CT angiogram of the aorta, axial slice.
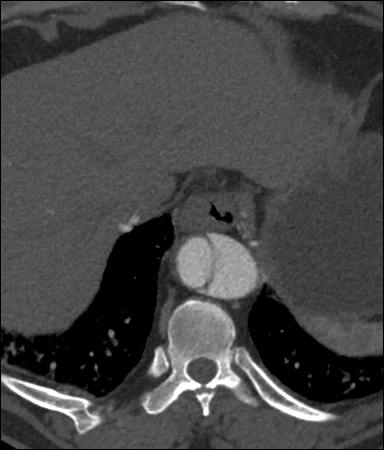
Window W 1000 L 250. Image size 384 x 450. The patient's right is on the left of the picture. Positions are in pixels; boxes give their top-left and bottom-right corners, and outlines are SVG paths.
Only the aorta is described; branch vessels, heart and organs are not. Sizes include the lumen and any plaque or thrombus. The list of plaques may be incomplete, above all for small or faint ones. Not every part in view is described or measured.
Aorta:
Aorta x1=176 y1=233 x2=266 y2=299: dissection, with two lumens. True lumen: (x=194, y=257), on the right side, near 390 HU. False lumen: outline M208 233L230 237L248 250L258 271L255 287L248 293L241 297L227 299L199 291L201 288L205 290L209 286L215 268V257L209 245L211 241L207 237Z, along the left wall, near 370 HU.
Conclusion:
Dissection of the aorta.